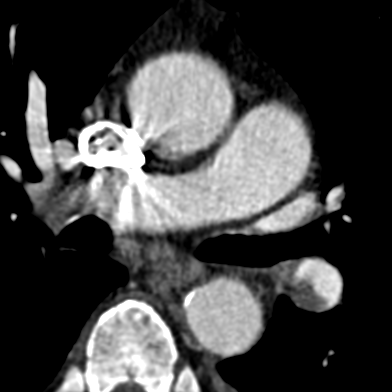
CT angiogram of the chest, axial slice.
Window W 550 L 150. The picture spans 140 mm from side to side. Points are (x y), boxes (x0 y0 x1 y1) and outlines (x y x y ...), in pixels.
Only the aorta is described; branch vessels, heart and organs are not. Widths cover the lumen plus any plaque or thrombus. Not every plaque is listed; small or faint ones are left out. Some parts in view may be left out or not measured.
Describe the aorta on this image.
Ascending aorta: outline (173 53 194 55 212 64 226 80 231 95 228 121 207 146 189 152 171 150 159 140 143 139 135 129 129 104 129 91 137 74 148 63)
- finding: borderline calibre; not dissected or narrowed
- size: measuring 37 by 35 mm
- lumen: about 290 HU
Descending thoracic aorta: outline (214 280 233 280 242 284 258 304 260 327 242 351 223 354 208 349 187 322 184 295)
- finding: single lumen, without aneurysm or stenosis
- size: measuring 28 by 25 mm
- lumen: about 270 HU
- calcified plaque: (188 299), along the right anterior wall